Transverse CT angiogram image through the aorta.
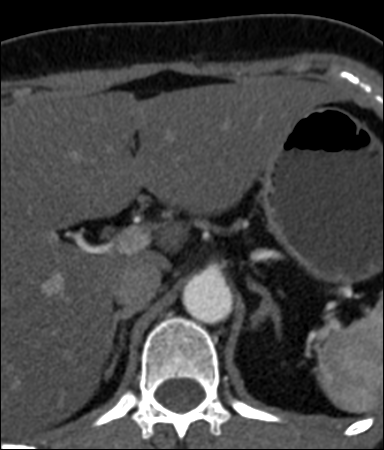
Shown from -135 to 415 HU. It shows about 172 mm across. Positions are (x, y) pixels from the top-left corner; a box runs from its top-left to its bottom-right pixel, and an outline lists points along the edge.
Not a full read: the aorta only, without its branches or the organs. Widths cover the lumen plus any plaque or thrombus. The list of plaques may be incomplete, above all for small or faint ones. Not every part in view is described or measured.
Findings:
Aorta (183, 267)-(231, 321): unremarkable, measuring 24 by 22 mm. Lumen: near 260 HU.
Summary:
Normal aorta here.